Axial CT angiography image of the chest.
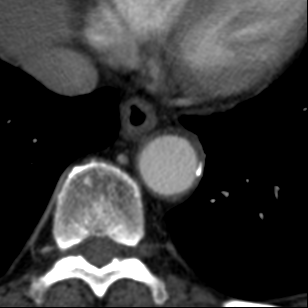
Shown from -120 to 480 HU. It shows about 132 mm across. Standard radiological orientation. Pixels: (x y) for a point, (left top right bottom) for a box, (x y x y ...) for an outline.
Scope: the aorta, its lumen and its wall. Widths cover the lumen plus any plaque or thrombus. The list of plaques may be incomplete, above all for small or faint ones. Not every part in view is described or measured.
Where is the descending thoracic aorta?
(140 137 202 193).
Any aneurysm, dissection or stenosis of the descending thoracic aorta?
Single lumen, without aneurysm or stenosis.
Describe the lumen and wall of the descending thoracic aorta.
Lumen: about 260 HU. Wall calcification: (198 172), on the left side.
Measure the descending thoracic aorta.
Diameter about 25 mm.